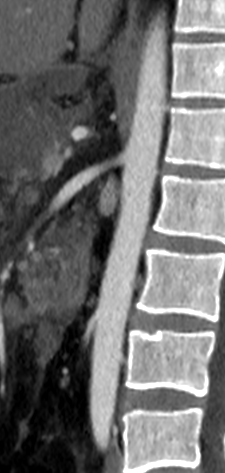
Sagittal CT angiography reformat of the abdominal aorta.
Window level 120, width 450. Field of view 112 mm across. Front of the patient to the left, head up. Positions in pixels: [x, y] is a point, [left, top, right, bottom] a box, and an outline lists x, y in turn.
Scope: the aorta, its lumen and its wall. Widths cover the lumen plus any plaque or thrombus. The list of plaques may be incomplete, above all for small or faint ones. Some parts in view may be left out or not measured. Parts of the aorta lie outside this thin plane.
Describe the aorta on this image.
Aorta from the diaphragm to the abdominal part outline [156, 22, 162, 22, 164, 27, 164, 105, 168, 107, 162, 114, 148, 219, 121, 334, 121, 360, 113, 413, 109, 422, 93, 422, 94, 316, 120, 222, 125, 170, 121, 155, 132, 134, 143, 54, 150, 32, 155, 30, 152, 24]: unremarkable, up to about 16 mm wide on this picture.